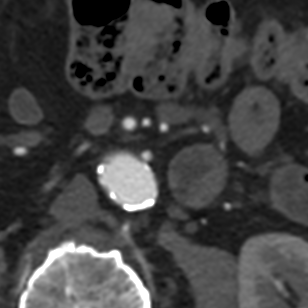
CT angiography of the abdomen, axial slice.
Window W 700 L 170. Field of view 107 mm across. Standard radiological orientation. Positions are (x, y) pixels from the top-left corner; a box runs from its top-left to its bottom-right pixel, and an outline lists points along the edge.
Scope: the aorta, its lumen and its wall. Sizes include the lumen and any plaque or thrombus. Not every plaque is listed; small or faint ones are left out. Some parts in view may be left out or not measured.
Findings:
Abdominal aorta outline (117, 151) (124, 151) (132, 159) (146, 157) (160, 175) (160, 194) (151, 207) (124, 212) (109, 199) (99, 183) (97, 165) (109, 153): not aneurysmal, dissected or narrowed, about 19 mm wide, cut at a slant. Calcified plaque: (100, 169), along the right anterior wall; (128, 207), on the posterior side.
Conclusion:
No aneurysm, dissection or stenosis here. Atherosclerosis, with calcified plaque.